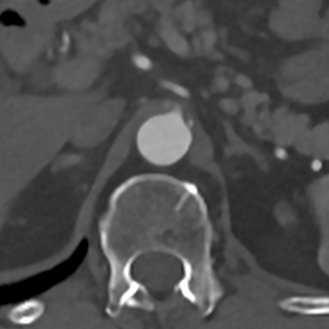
CT angiogram of the aorta, axial slice.
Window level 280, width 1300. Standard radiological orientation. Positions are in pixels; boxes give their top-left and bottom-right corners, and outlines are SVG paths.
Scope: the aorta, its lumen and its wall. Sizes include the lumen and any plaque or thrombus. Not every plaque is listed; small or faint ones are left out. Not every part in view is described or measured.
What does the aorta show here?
Aorta: x1=138 y1=114 x2=190 y2=163
- finding: single lumen, without aneurysm or stenosis